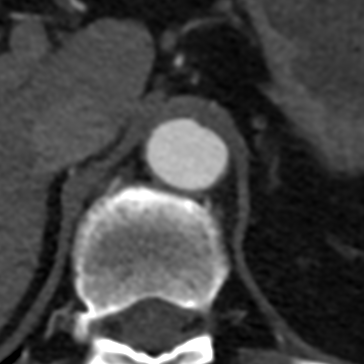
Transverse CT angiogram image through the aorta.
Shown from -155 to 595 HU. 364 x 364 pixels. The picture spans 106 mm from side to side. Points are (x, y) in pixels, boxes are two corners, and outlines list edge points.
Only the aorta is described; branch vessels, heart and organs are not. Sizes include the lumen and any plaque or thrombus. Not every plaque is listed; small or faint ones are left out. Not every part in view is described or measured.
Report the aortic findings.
Aorta: (148, 120)-(227, 190)
- finding: no aneurysm, dissection or stenosis
- size: 24 x 20 mm